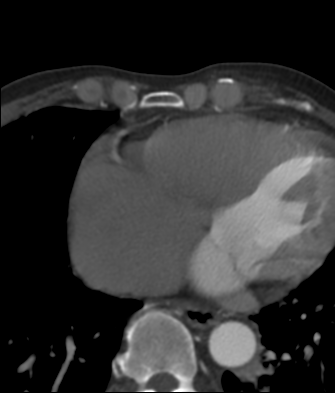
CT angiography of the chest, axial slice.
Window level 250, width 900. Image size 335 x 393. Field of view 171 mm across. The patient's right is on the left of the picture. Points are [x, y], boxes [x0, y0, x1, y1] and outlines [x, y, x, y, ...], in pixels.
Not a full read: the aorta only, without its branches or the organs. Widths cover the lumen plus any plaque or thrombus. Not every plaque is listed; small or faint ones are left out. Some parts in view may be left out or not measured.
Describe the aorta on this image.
Descending thoracic aorta [210, 322, 254, 366]: single lumen, without aneurysm or stenosis, diameter about 23 mm.